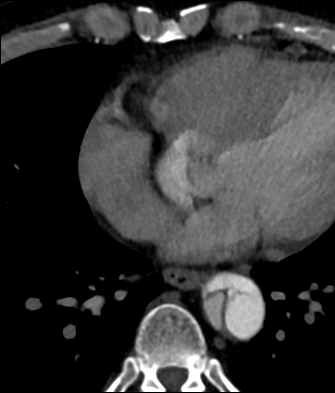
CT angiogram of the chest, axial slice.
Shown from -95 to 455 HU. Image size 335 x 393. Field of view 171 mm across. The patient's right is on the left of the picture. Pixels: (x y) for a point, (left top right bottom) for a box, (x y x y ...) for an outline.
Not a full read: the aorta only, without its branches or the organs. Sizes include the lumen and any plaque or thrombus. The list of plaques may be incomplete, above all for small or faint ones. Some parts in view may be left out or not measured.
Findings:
Descending thoracic aorta (203 274 264 338): dissected, with a true and a false lumen, about 29 mm wide, cut at a slant. True lumen: outline (220 292 223 300 220 307 219 326 215 327 204 308 204 302), on the right side, near 200 HU. False lumen: (245 314), about 320 HU. Non-calcified wall material: outline (221 314 224 315 224 325 233 335 232 337 219 330), on the right posterior side; (225 293), on the right anterior side.
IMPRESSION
Dissection of the descending thoracic aorta.